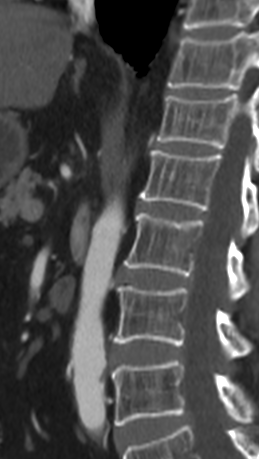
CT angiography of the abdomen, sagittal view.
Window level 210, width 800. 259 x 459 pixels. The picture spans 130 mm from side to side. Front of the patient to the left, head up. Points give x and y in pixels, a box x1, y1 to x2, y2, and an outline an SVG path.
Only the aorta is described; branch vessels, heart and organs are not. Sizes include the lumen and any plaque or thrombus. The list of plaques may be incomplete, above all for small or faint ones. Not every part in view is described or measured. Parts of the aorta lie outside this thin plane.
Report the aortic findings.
Abdominal aorta: outline M112 203H118L120 206L121 232L113 256L109 285L99 310L105 356L104 419L99 430H89L81 420L78 401L73 400L71 396L69 372L71 337L75 333V324L81 307L83 274L93 228Z
- finding: single lumen, without aneurysm or stenosis
- size: up to about 18 mm wide on this picture